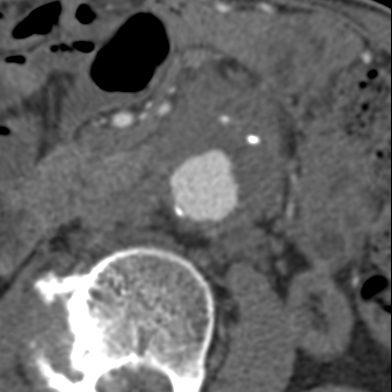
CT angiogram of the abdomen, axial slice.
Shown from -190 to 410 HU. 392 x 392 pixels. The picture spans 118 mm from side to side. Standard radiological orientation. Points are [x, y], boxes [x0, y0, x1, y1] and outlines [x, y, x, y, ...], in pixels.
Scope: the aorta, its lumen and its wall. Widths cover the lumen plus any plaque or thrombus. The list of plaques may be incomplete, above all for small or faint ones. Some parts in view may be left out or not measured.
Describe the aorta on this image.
Abdominal aorta: outline [214, 113, 242, 117, 253, 133, 266, 137, 271, 142, 271, 158, 278, 167, 278, 177, 264, 209, 246, 227, 222, 240, 212, 240, 184, 227, 165, 208, 157, 185, 157, 170, 165, 147, 184, 128, 209, 119]
- finding: aneurysmal dilatation
- size: diameter about 36 mm
- contrast-filled lumen: [203, 188], on the right posterior side, near 230 HU
- non-calcified plaque or thrombus: [252, 174], about 30 HU
- calcified plaque: [253, 139], on the left anterior side